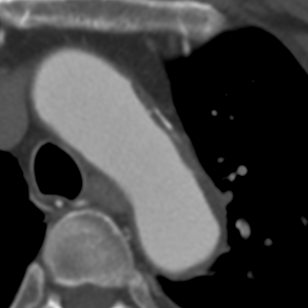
Axial CT angiography image of the upper chest.
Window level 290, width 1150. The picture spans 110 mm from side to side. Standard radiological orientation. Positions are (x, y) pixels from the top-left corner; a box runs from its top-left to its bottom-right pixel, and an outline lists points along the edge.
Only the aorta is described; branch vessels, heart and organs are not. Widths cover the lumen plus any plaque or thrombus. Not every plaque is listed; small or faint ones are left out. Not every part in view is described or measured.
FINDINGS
Aortic arch outline (60, 52) (92, 56) (122, 77) (147, 117) (170, 141) (217, 226) (215, 243) (203, 258) (179, 269) (158, 264) (142, 242) (131, 195) (35, 109) (35, 83) (39, 71): no aneurysm, dissection or stenosis, seen along its length, about 29 mm in width. Lumen: near 440 HU.
Impression:
No aneurysm, dissection or stenosis here.